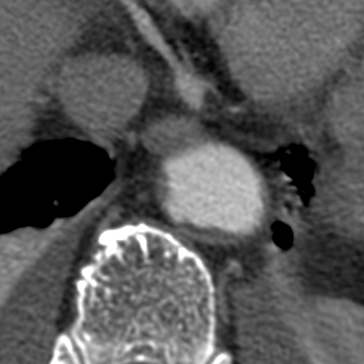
Transverse CT angiography image through the chest.
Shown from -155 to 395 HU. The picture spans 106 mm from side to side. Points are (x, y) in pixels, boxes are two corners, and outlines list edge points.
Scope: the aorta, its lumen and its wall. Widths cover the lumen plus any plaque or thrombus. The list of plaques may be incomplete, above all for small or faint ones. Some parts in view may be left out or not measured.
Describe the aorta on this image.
Descending aorta: outline (202, 147) (224, 147) (234, 152) (257, 177) (260, 210) (246, 231) (197, 224) (171, 212) (169, 164)
- finding: not aneurysmal, dissected or narrowed
- size: 29 x 24 mm